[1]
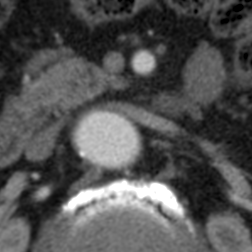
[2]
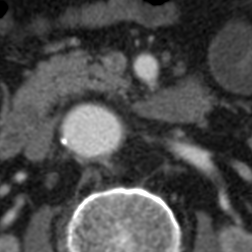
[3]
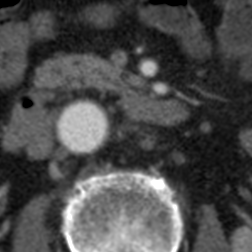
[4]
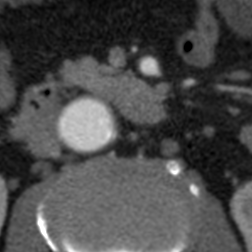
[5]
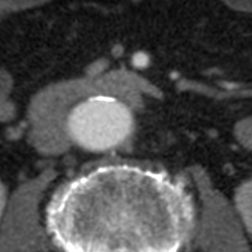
Axial CT angiography series of the aorta from top to bottom.
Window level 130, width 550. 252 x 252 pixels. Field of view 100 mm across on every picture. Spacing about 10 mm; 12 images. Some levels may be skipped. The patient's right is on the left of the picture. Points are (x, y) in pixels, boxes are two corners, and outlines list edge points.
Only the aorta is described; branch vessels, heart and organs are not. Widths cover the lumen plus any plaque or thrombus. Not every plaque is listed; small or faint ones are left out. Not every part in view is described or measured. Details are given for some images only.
Image 4. Abdominal aorta (55, 98)-(118, 153): no aneurysm, dissection or stenosis, diameter about 24 mm. Lumen: (85, 125). Non-calcified plaque or thrombus: (115, 123), on the left side.
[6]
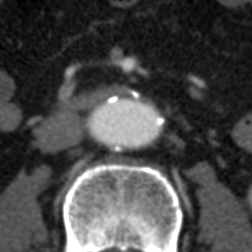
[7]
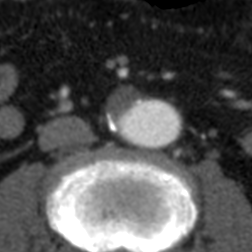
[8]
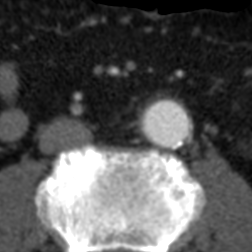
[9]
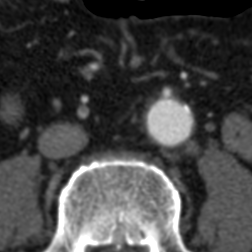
Image 8. Abdominal aorta (140, 98)-(193, 148): single lumen, without aneurysm or stenosis, 22 x 20 mm. Lumen: (166, 123). Wall calcification: (179, 143), along the left posterior wall.
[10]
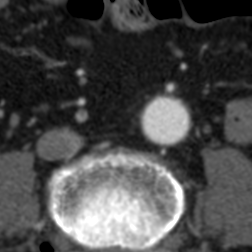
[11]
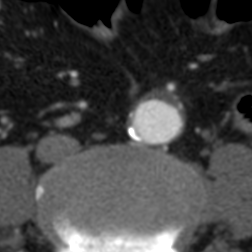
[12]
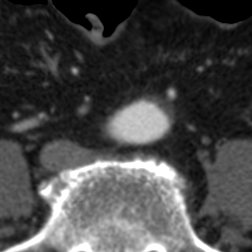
Image 12. Abdominal aorta (111, 96)-(171, 141): single lumen, without aneurysm or stenosis, short axis about 18 mm (oblique cut). Lumen: (140, 122). Non-calcified plaque or thrombus: (161, 106), along the left anterior wall.
IMPRESSION
Mild dilatation of the abdominal aorta, seen on image 5. No dissection or stenosis on these images. Atherosclerosis, with calcified and non-calcified wall material.